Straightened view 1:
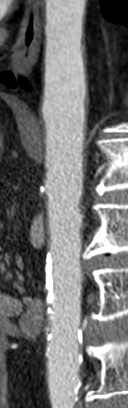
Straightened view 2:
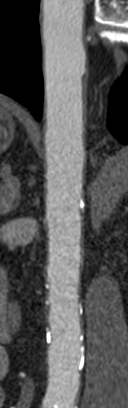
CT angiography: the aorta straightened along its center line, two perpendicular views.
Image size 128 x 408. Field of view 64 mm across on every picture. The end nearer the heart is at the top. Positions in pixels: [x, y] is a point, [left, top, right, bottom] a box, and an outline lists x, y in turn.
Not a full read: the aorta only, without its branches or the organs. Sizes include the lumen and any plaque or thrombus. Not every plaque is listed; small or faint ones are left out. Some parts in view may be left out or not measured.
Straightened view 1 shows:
Aorta from the descending thoracic part to the abdominal part [40, 0, 85, 407]: no aneurysm, dissection or stenosis, greatest width here about 20 mm. Wall calcification: [42, 189]; [48, 268]; [49, 337]; [76, 389]; [80, 336]; [80, 358].
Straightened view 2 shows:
Aorta from the descending thoracic part to the abdominal part [44, 0, 85, 407]: single lumen, without aneurysm or stenosis, greatest width here about 19 mm. Wall calcification: [48, 337]; [81, 364]; [82, 204].
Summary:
No aneurysm, dissection or stenosis here. Atherosclerosis, with aortic wall calcification.